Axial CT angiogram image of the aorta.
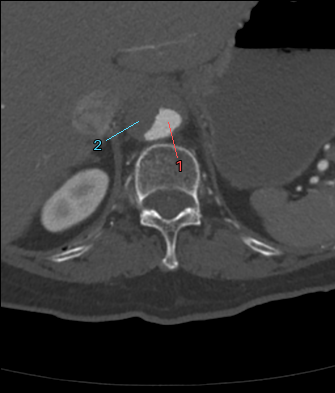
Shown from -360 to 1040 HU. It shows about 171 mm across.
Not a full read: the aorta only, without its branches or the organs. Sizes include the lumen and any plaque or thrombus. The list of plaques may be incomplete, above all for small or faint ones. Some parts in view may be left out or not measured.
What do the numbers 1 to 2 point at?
1. True lumen of the aorta.
2. False lumen of the aorta.
Dissection of the aorta.